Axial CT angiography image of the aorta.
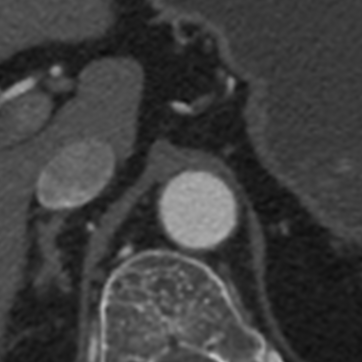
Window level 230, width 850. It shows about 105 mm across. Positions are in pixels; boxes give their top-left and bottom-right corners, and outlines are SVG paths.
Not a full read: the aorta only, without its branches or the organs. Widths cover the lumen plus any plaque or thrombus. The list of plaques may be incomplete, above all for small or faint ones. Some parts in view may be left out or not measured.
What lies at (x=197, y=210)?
Lumen of the aorta.
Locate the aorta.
x1=161 y1=172 x2=234 y2=247.
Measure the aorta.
Measuring 23 by 22 mm.
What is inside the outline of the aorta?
Lumen: near 330 HU.
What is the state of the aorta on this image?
Not aneurysmal, dissected or narrowed.